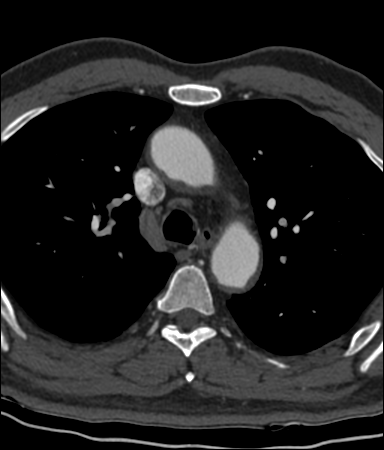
CT angiogram of the chest, axial slice.
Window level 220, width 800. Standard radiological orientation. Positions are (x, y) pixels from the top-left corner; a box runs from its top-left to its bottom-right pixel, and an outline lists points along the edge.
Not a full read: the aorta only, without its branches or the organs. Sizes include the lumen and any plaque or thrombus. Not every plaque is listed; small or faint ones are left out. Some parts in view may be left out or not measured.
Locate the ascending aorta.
(152, 128)-(212, 183).
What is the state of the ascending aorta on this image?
Not aneurysmal, dissected or narrowed.
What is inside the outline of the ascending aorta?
Lumen: about 340 HU.
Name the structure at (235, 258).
Lumen of the descending thoracic aorta.
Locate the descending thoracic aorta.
(212, 224)-(260, 291).
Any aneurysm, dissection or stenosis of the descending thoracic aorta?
No aneurysm, dissection or stenosis.
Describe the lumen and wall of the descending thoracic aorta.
Lumen: about 340 HU. Non-calcified plaque or thrombus: outline (258, 256) (260, 257) (260, 272) (251, 287) (244, 291) (228, 291) (216, 284) (213, 274) (221, 284) (230, 287) (241, 287) (257, 267), on the posterior side.